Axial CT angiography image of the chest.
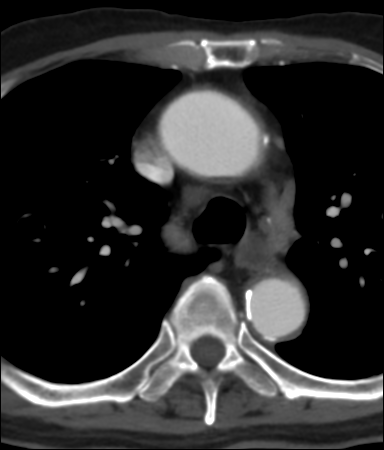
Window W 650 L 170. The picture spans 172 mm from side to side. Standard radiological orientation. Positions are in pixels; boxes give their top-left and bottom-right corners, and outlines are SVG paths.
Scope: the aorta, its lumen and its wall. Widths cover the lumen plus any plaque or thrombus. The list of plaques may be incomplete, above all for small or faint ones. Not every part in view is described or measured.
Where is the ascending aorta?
Outline M202 92L216 93L230 99L257 126L269 134V146L264 154L267 160V173L264 176H258L249 168L235 174H202L180 164L170 154L162 141L161 123L164 114L182 96Z.
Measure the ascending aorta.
About 35 mm wide, cut at a slant.
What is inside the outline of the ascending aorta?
Lumen: near 310 HU.
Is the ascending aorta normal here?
Borderline in width, below aneurysm size; no dissection or stenosis.
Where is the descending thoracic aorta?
Outline M263 273L289 275L305 291V323L290 338H264L243 314V290L255 276Z.
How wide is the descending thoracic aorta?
About 30 mm across.
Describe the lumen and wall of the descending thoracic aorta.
Lumen: outline M272 279L287 282L296 288L303 309L299 324L280 336L267 332L259 333L253 322L254 289L261 282Z, near 300 HU. Non-calcified plaque or thrombus: (x=269, y=276), along the anterior wall. Wall calcification: (x=248, y=295), along the right wall.
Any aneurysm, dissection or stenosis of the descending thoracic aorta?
No aneurysm, dissection or stenosis.